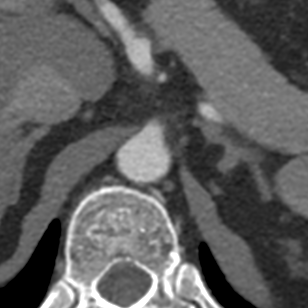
CT angiogram of the aorta, axial slice.
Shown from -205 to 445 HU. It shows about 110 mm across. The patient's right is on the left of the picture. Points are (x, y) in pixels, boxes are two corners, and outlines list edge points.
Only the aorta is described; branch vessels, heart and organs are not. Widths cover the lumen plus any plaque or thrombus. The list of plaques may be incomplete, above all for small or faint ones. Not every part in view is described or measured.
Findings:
Aorta (120, 129)-(166, 179): normal, 18 x 16 mm.
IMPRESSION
Normal aorta here.